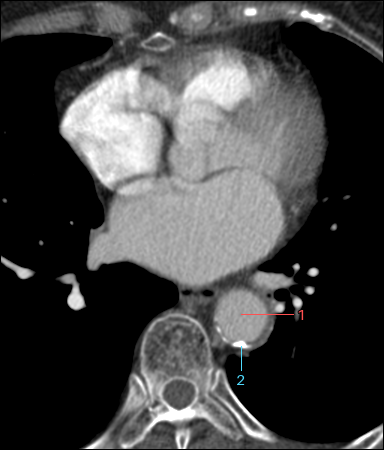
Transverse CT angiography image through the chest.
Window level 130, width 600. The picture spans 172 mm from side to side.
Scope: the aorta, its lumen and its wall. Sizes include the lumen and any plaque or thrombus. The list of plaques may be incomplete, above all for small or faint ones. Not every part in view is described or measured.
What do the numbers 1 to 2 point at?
1. Contrast-filled lumen of the descending aorta.
2. Wall calcification in the descending aorta.
No aneurysm, dissection or stenosis here. Atherosclerosis, with aortic wall calcification.